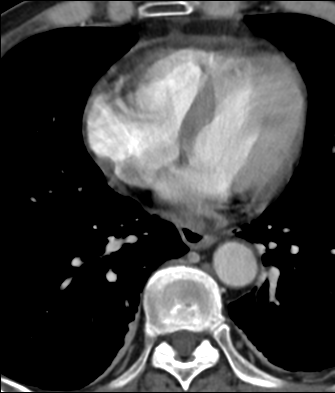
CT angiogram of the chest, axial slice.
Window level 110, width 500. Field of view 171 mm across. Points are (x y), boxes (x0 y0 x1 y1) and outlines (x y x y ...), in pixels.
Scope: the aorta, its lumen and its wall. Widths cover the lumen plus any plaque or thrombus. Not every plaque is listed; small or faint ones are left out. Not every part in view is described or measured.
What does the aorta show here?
Descending thoracic aorta (215 244 254 285): not aneurysmal, dissected or narrowed, diameter about 21 mm.